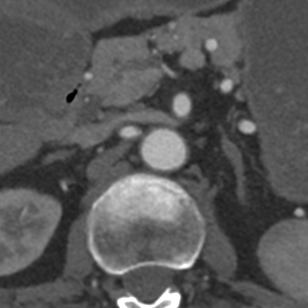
CT angiogram of the abdomen, axial slice.
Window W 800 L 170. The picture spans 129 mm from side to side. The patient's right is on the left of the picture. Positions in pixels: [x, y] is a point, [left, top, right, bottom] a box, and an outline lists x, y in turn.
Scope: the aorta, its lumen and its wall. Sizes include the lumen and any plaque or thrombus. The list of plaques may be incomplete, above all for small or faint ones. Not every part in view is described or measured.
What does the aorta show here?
Abdominal aorta [144, 130, 183, 167]: single lumen, without aneurysm or stenosis, 17 x 16 mm.